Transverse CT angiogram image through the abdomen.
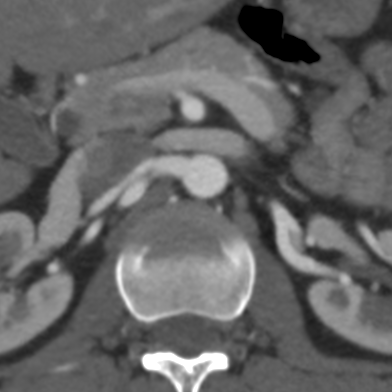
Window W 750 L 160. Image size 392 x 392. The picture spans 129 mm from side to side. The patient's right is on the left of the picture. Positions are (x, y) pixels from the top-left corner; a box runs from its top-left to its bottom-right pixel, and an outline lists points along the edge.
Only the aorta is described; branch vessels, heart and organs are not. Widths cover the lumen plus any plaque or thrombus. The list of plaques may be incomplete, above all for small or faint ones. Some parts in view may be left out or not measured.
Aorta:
Abdominal aorta outline (195, 155) (214, 157) (226, 171) (224, 186) (210, 196) (193, 194) (176, 173) (176, 164) (181, 159) (191, 159): unremarkable, short axis about 13 mm (oblique cut).
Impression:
Normal aorta here.